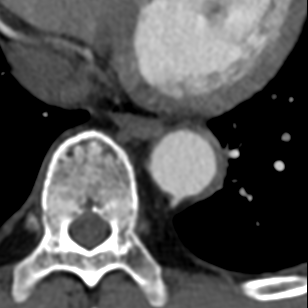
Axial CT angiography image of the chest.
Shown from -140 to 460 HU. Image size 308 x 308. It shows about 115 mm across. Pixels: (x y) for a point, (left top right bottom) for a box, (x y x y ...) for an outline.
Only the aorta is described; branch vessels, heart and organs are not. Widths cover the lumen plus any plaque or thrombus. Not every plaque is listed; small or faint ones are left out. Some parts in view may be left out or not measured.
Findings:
Descending aorta outline (177 131 197 134 214 153 215 171 212 178 197 193 185 196 173 196 152 173 155 147 168 134): not aneurysmal, dissected or narrowed, about 24 mm across.
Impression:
No aneurysm, dissection or stenosis here.